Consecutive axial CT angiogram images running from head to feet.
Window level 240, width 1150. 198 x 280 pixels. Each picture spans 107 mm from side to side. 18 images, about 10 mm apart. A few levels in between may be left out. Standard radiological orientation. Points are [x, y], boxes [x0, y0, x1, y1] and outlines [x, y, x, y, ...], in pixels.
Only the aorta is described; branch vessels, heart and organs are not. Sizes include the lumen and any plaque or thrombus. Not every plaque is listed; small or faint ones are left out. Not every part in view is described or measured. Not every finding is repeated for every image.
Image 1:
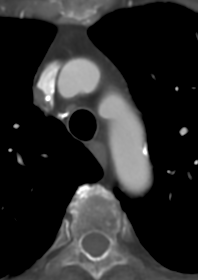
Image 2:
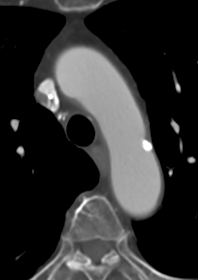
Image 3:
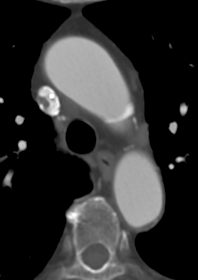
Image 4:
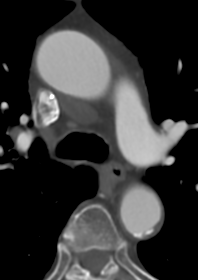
Image 4. Ascending aorta outline [64, 31, 74, 31, 84, 35, 105, 56, 109, 78, 105, 88, 98, 95, 70, 94, 50, 84, 41, 75, 37, 65, 40, 47, 50, 36]: single lumen, without aneurysm or stenosis, short axis about 32 mm (oblique cut). Descending thoracic aorta outline [134, 188, 140, 188, 151, 193, 160, 208, 160, 225, 146, 237, 136, 237, 132, 234, 124, 225, 122, 218, 124, 198]: no aneurysm, dissection or stenosis, short axis about 21 mm (oblique cut). Non-calcified wall material: [156, 226], on the left posterior side.
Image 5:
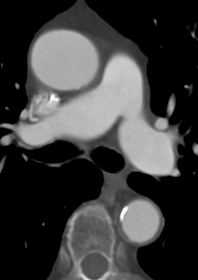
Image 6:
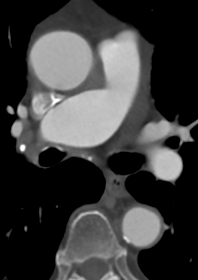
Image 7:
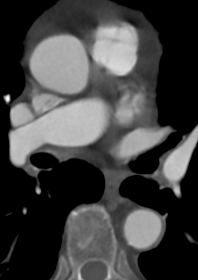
Image 5. Ascending aorta outline [52, 31, 75, 32, 85, 37, 95, 51, 96, 69, 94, 74, 77, 89, 59, 89, 46, 84, 37, 76, 32, 66, 32, 51, 37, 40]: no aneurysm, dissection or stenosis, about 34 mm across. Descending thoracic aorta outline [133, 202, 146, 202, 152, 205, 161, 218, 160, 231, 150, 242, 145, 244, 129, 242, 118, 227, 119, 211, 125, 204]: no aneurysm, dissection or stenosis, about 24 mm across. Contrast-filled lumen: [140, 220]. Non-calcified wall material: [120, 225], on the right side. Calcified plaque: [124, 210], on the right anterior side.
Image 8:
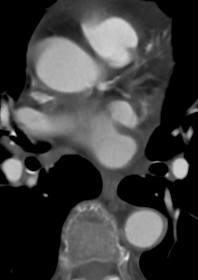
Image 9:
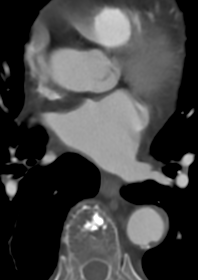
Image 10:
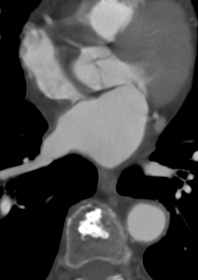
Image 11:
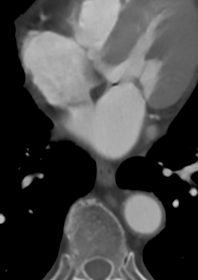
Image 9. Descending thoracic aorta outline [146, 208, 156, 208, 165, 216, 166, 229, 156, 243, 149, 248, 140, 248, 129, 239, 128, 224, 135, 212]: single lumen, without aneurysm or stenosis, 23 x 20 mm. Contrast-filled lumen: [145, 226]. Non-calcified wall material: [152, 242], on the posterior side; [163, 218], on the left anterior side.
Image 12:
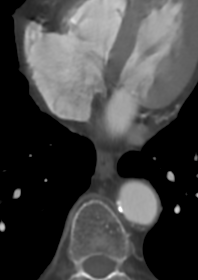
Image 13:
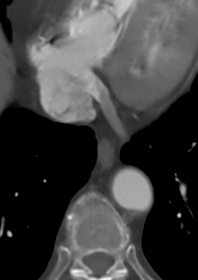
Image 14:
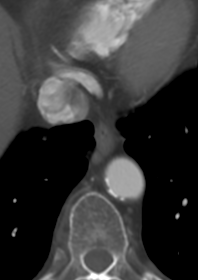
Image 12. Descending thoracic aorta outline [128, 183, 144, 185, 155, 198, 156, 217, 146, 227, 133, 226, 117, 208, 117, 199, 122, 188]: not aneurysmal, dissected or narrowed, about 20 mm wide, cut at a slant. Non-calcified wall material: [137, 225], on the posterior side. Calcified plaque: [120, 209], on the right side.
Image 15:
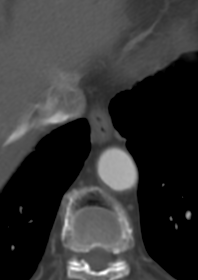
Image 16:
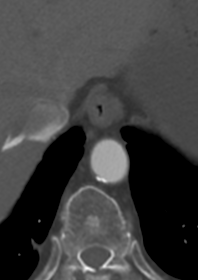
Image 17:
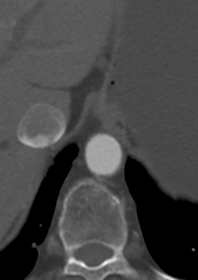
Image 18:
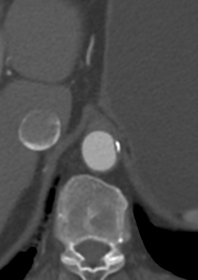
Image 15. Descending thoracic aorta outline [111, 149, 125, 153, 133, 165, 135, 179, 128, 187, 113, 188, 100, 178, 101, 157]: not aneurysmal, dissected or narrowed, short axis about 18 mm (oblique cut).
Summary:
In the parts described, no dissection or stenosis on these images. Atherosclerosis, with calcified and non-calcified wall material.